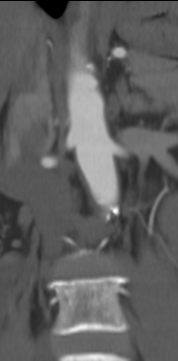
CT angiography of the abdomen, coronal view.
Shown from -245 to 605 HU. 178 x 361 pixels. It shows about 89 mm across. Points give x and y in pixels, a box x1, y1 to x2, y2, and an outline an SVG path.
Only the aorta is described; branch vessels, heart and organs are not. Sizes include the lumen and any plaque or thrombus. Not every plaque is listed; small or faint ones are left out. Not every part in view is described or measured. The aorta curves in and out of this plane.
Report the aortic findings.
Abdominal aorta outline M72 53L84 58L83 63H91L89 69L103 101L104 124L115 150L112 156L117 183L115 201L118 211L115 214H104L109 210L97 201L77 161L76 150L69 146L68 75L75 66Z: not aneurysmal, dissected or narrowed, greatest width here about 19 mm. Calcified plaque: (x=115, y=210).